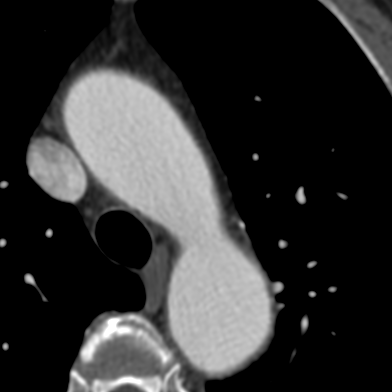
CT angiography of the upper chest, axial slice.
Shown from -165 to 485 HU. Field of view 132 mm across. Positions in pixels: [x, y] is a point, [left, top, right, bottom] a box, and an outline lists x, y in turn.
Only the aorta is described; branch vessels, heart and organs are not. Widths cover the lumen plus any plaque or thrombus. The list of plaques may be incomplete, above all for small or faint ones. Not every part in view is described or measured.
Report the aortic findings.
Aortic arch outline [91, 74, 135, 80, 169, 106, 205, 164, 223, 237, 262, 278, 268, 298, 266, 334, 252, 352, 224, 370, 198, 366, 172, 334, 170, 284, 186, 251, 184, 243, 164, 223, 115, 194, 89, 168, 69, 134, 65, 120, 69, 94]: no dissection or stenosis seen; the true width is hard to judge on this cut, cut lengthwise, about 34 mm wide.